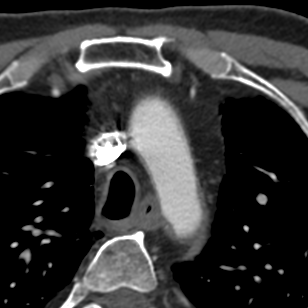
Axial CT angiography image of the upper chest.
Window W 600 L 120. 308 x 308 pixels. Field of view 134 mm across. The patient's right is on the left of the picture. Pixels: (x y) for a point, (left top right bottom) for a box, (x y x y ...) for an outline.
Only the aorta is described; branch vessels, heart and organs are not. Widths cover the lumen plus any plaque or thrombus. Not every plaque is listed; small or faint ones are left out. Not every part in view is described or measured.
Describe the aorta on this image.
Aortic arch outline (146 102 160 102 167 108 185 141 194 176 195 199 198 203 197 222 187 232 178 232 166 217 152 170 145 157 127 144 133 116): not aneurysmal, dissected or narrowed, cut lengthwise, about 20 mm wide.